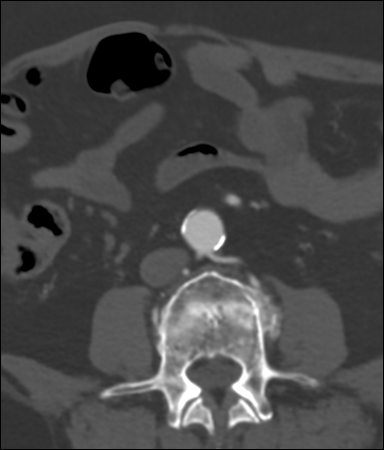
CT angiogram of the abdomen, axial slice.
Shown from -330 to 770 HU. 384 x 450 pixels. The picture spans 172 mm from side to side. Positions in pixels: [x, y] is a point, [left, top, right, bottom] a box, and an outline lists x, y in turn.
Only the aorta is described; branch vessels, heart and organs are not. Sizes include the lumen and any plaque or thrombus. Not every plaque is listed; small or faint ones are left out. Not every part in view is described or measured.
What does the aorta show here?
Abdominal aorta [180, 210, 224, 252]: single lumen, without aneurysm or stenosis, 21 x 18 mm. Wall calcification: [183, 228], on the right side; [221, 241], on the left posterior side.